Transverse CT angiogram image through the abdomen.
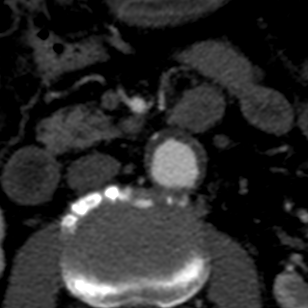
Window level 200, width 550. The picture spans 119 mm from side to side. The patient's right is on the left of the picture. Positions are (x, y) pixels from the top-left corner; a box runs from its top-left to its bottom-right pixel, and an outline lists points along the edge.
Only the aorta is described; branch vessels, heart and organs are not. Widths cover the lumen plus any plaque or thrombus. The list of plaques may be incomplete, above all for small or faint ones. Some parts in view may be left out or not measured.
FINDINGS
Abdominal aorta (146, 131)-(204, 191): single lumen, without aneurysm or stenosis, measuring 24 by 23 mm. Lumen: outline (167, 140) (187, 145) (194, 154) (197, 173) (192, 185) (167, 187) (152, 175) (153, 154), near 280 HU. Non-calcified plaque or thrombus: outline (167, 131) (190, 134) (199, 143) (204, 155) (204, 170) (200, 179) (197, 178) (195, 154) (187, 144) (178, 140) (167, 139) (160, 144) (152, 154) (151, 166) (146, 166) (150, 143), on the anterior side, about 40 HU.
Summary:
No aneurysm, dissection or stenosis here. Atherosclerosis, with non-calcified plaque or thrombus.